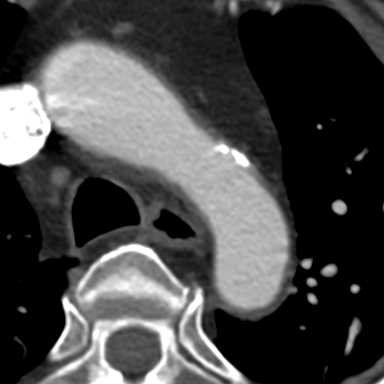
Axial CT angiogram image of the upper chest.
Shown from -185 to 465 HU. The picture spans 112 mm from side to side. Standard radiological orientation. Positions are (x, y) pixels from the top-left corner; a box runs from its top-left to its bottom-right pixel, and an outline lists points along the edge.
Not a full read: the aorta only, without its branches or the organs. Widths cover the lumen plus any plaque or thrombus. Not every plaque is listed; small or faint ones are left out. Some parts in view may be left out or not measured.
Findings:
Aortic arch outline (74, 44) (104, 46) (132, 60) (205, 136) (227, 141) (250, 160) (254, 180) (287, 213) (296, 231) (294, 277) (287, 295) (267, 315) (240, 317) (207, 298) (216, 278) (216, 235) (209, 217) (178, 181) (153, 165) (81, 142) (48, 116) (39, 98) (44, 70) (58, 51): single lumen, without aneurysm or stenosis, seen along its length, about 27 mm in width. Non-calcified plaque or thrombus: outline (283, 211) (296, 231) (296, 263) (287, 295) (263, 317) (240, 317) (217, 308) (207, 298) (210, 286) (242, 309) (263, 306) (278, 289) (288, 258) (288, 238) (280, 214), about 10 HU. Calcified plaque: (224, 149).
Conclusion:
No aneurysm, dissection or stenosis here. Atherosclerosis, with calcified plaque and non-calcified plaque or thrombus.